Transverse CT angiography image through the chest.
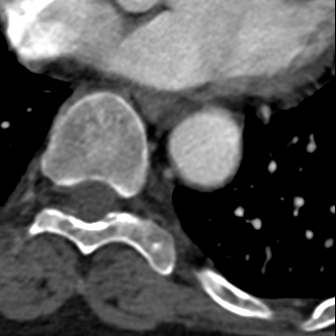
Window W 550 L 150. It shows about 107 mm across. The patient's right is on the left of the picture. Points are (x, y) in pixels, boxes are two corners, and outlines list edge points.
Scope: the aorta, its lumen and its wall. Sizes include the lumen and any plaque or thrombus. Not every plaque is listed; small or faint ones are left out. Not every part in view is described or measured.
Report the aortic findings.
Descending thoracic aorta (170, 109)-(238, 186): single lumen, without aneurysm or stenosis, measuring 25 by 22 mm. Lumen: about 280 HU.